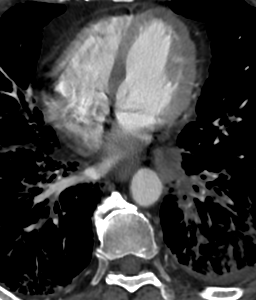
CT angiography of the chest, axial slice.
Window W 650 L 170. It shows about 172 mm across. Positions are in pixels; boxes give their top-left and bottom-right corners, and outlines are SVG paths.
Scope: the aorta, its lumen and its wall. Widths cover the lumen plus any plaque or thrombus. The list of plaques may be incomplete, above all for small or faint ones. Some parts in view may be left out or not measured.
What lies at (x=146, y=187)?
Contrast-filled lumen of the descending thoracic aorta.
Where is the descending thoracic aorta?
x1=130 y1=170 x2=162 y2=205.
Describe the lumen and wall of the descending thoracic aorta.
Contrast-filled lumen: about 280 HU.
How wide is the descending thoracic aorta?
About 23 mm across.
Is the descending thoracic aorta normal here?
Single lumen, without aneurysm or stenosis.